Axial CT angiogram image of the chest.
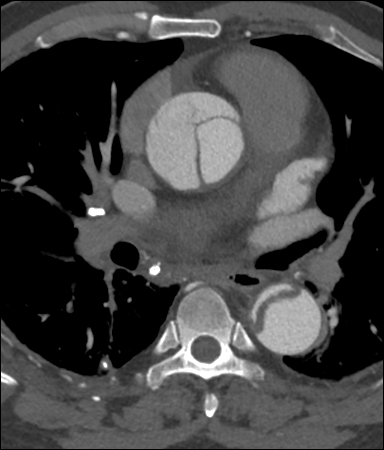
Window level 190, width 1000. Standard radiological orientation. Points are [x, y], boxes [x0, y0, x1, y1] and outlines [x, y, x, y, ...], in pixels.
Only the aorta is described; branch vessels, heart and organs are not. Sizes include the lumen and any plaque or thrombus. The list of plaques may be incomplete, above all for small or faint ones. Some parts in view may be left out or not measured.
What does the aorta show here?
Proximal ascending aorta: outline [165, 92, 172, 95, 192, 92, 209, 93, 224, 99, 239, 116, 243, 148, 236, 164, 216, 182, 202, 183, 197, 188, 174, 188, 150, 164, 146, 151, 146, 136, 150, 120, 159, 108, 159, 95]
- finding: dissection
- true lumen: outline [218, 117, 236, 122, 242, 134, 243, 148, 236, 164, 223, 177, 216, 182, 205, 183, 201, 176, 200, 166, 201, 129, 209, 120], along the left wall, near 380 HU
- false lumen: outline [192, 92, 209, 93, 224, 99, 236, 111, 239, 119, 226, 119, 224, 116, 212, 117, 201, 127, 198, 136, 200, 141, 195, 154, 198, 187, 178, 189, 165, 180, 150, 164, 146, 151, 146, 136, 150, 120, 162, 104, 162, 99], on the right side, near 330 HU
Descending aorta: outline [279, 284, 289, 284, 295, 290, 305, 290, 323, 311, 326, 321, 324, 334, 314, 347, 297, 353, 278, 353, 266, 347, 258, 339, 257, 326, 251, 317, 258, 294, 272, 285]
- finding: dissected, with a true and a false lumen
- true lumen: [272, 290], along the right anterior wall
- false lumen: outline [301, 290, 305, 290, 317, 303, 320, 311, 318, 335, 308, 348, 297, 353, 273, 351, 257, 337, 257, 333, 263, 328, 263, 319, 266, 313, 264, 311, 270, 303, 277, 299, 291, 299, 296, 297], near 390 HU
- non-calcified plaque or thrombus: [323, 324], on the left posterior side, about 90 HU
The ascending aorta is involved: Stanford type A.